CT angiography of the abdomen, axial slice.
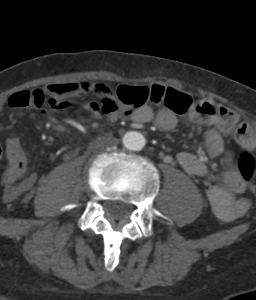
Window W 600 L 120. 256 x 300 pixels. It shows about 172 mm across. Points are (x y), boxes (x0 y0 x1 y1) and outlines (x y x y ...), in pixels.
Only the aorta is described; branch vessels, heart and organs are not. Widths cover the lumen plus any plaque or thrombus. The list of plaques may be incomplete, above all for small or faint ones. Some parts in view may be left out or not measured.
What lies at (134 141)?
Lumen of the abdominal aorta.
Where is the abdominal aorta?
(123 131 144 150).
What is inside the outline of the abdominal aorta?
Lumen: near 260 HU.
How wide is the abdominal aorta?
Measuring 16 by 13 mm.
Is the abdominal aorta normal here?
Not aneurysmal, dissected or narrowed.